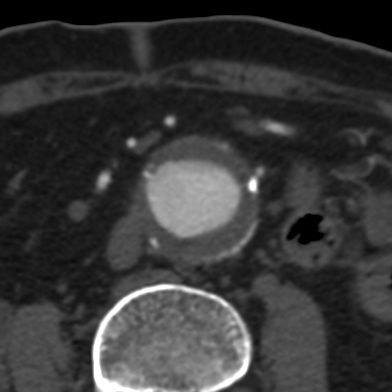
Transverse CT angiogram image through the abdomen.
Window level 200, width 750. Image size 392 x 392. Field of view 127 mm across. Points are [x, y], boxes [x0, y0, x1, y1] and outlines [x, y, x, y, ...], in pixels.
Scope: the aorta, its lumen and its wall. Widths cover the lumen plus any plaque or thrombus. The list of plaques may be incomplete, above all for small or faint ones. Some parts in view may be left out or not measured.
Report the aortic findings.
[{"segment": "abdominal aorta", "location": "[133, 139, 263, 265]", "finding": "aneurysmal dilatation", "size": "about 42 mm across", "contrast-filled lumen": "[193, 198]", "non-calcified wall material": "outline [182, 141, 211, 141, 236, 154, 251, 171, 251, 192, 259, 200, 247, 239, 200, 265, 160, 252, 165, 242, 146, 239, 133, 206, 146, 172, 149, 206, 178, 237, 231, 219, 239, 187, 223, 167, 150, 164], about 40 HU", "calcified plaque": "[252, 185], on the left side"}]